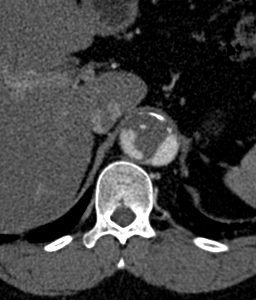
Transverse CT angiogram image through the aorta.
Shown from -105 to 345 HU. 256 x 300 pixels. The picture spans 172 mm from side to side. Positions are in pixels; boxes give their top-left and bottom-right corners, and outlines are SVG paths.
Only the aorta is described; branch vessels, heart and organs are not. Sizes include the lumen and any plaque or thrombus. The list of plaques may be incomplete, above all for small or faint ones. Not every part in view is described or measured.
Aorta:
Aorta x1=121 y1=110 x2=176 y2=164: aneurysm with dissection, measuring 40 by 34 mm. True lumen: (x=166, y=151), on the left posterior side. False lumen: (x=128, y=146), along the right wall, about 190 HU. Non-calcified plaque or thrombus: (x=150, y=139), near 40 HU. Wall calcification: (x=159, y=117), along the anterior wall.
IMPRESSION
Aneurysm with dissection of the aorta. Aortic wall calcification.